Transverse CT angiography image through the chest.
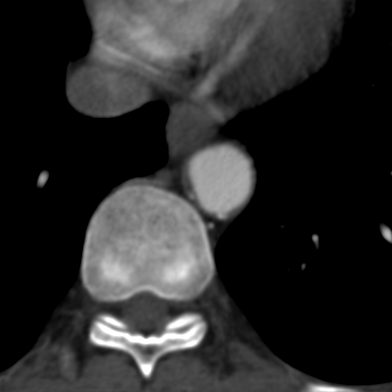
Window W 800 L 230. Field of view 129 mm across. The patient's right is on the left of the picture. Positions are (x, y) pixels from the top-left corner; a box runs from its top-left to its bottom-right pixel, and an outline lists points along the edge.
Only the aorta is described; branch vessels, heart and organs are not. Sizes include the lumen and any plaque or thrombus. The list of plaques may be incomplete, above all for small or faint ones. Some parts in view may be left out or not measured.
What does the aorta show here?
Descending aorta outline (220, 147) (235, 149) (249, 163) (249, 190) (224, 217) (214, 217) (197, 196) (191, 178) (191, 161) (207, 149): single lumen, without aneurysm or stenosis, measuring 23 by 19 mm.